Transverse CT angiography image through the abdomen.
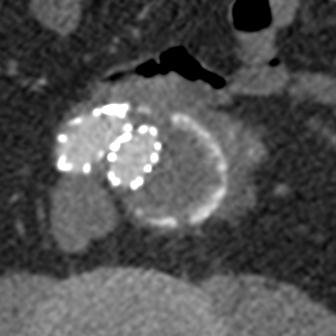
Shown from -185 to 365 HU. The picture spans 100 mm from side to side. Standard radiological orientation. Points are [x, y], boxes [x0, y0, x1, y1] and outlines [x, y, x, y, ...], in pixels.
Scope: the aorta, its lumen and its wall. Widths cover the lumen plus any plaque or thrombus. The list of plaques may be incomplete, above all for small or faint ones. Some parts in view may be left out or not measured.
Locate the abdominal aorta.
[68, 111, 224, 227].
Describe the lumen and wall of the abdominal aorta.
Patent lumen: outline [104, 116, 122, 118, 121, 132, 94, 154, 92, 163, 86, 157, 73, 160, 68, 154, 72, 135, 87, 118], along the right anterior wall; outline [143, 133, 152, 137, 152, 150, 141, 163, 142, 169, 126, 183, 116, 173, 117, 153, 127, 140], on the right side. Non-calcified wall material: outline [129, 113, 169, 113, 194, 125, 208, 139, 215, 155, 217, 182, 208, 200, 183, 220, 172, 214, 147, 214, 140, 218, 142, 208, 130, 208, 124, 202, 119, 188, 134, 190, 141, 185, 162, 150, 158, 130, 152, 124, 134, 126], on the left side, about 40 HU. A stent is in place; its struts show as bright spots around the lumen.
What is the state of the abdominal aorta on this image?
Aneurysmal dilatation.
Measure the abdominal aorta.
Measuring 48 by 32 mm.